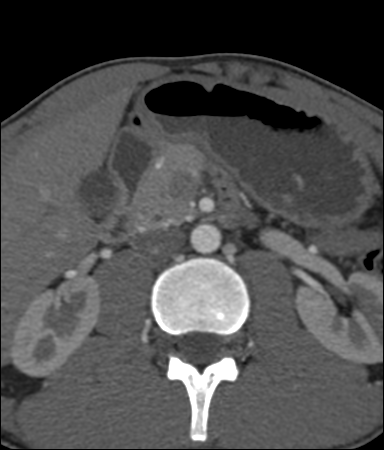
CT angiography of the abdomen, axial slice.
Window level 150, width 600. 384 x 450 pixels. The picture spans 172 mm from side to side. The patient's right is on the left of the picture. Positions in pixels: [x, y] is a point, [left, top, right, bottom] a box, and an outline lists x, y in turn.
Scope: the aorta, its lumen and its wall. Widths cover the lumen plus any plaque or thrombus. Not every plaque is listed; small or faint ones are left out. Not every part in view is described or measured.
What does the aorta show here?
Abdominal aorta [192, 225, 218, 251]: unremarkable, 13 x 12 mm. Contrast-filled lumen: near 240 HU.